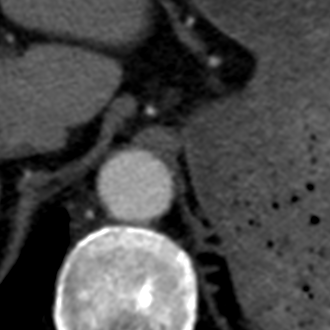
Transverse CT angiography image through the aorta.
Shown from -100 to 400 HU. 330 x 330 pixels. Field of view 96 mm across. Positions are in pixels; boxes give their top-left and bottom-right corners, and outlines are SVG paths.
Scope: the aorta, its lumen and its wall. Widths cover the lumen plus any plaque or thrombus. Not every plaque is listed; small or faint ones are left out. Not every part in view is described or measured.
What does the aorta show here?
[{"segment": "aorta", "location": "x1=102 y1=153 x2=170 y2=219", "finding": "not aneurysmal, dissected or narrowed", "size": "about 20 mm across", "contrast-filled lumen": "about 210 HU"}]